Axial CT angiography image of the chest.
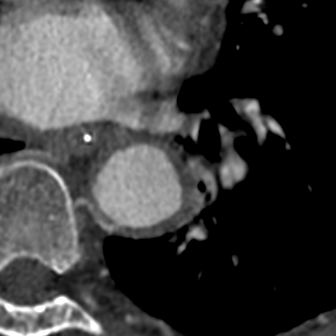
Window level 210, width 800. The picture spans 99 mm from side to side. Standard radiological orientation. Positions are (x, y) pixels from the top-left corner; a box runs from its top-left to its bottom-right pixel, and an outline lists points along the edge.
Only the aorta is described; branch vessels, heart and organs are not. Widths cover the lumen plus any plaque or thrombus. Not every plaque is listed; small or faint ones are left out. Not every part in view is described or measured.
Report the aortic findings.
[{"segment": "descending aorta", "location": "(95, 145)-(192, 233)", "finding": "single lumen, without aneurysm or stenosis", "size": "measuring 29 by 26 mm", "contrast-filled lumen": "outline (137, 145) (160, 150) (181, 189) (179, 207) (148, 226) (119, 224) (104, 212) (95, 196) (98, 175) (107, 162) (118, 151), near 310 HU", "non-calcified wall material": "outline (168, 151) (188, 169) (192, 198) (178, 222) (164, 231) (149, 233) (151, 225) (173, 214) (182, 203) (182, 189) (166, 159), along the left wall, about 20 HU"}]